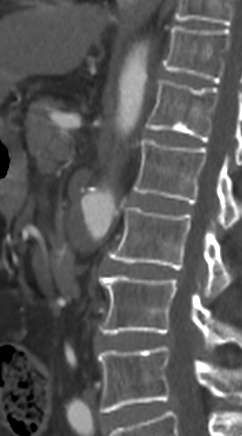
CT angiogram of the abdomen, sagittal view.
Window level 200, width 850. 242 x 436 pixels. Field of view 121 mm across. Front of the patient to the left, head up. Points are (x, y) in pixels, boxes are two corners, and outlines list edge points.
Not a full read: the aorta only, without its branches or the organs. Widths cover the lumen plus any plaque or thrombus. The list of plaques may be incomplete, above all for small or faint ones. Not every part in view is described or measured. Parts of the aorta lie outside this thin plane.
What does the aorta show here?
Aorta outline (137, 45) (145, 45) (147, 48) (145, 56) (147, 81) (136, 122) (129, 132) (121, 132) (117, 125) (118, 111) (107, 108) (117, 106) (111, 103) (119, 99) (119, 78) (126, 58): part of a dissection that this cut does not show well, cut off-center by this plane. False lumen: (117, 103), near 140 HU.
Abdominal aorta (68, 177)-(118, 244): dissection, with two lumens, up to about 21 mm wide on this picture. True lumen: outline (98, 192) (108, 192) (114, 202) (114, 212) (110, 217) (106, 232) (100, 238) (92, 235) (86, 224) (82, 206) (85, 195) (89, 193) (94, 195), about 330 HU. False lumen: (78, 226); (86, 191); (105, 184).